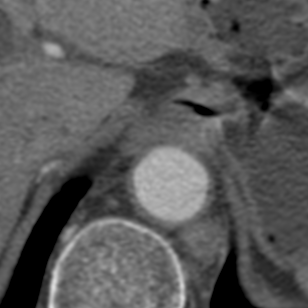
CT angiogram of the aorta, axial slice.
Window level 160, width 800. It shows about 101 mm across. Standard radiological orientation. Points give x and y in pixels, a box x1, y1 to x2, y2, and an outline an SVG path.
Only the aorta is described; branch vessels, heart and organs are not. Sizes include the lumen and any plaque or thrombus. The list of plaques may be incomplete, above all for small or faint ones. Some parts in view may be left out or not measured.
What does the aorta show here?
Aorta: outline M156 149H180L206 173L204 199L190 217H158L146 209L136 195V169Z
- finding: single lumen, without aneurysm or stenosis
- size: 24 x 23 mm
- lumen: about 290 HU